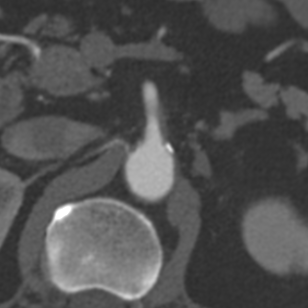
Axial CT angiogram image of the aorta.
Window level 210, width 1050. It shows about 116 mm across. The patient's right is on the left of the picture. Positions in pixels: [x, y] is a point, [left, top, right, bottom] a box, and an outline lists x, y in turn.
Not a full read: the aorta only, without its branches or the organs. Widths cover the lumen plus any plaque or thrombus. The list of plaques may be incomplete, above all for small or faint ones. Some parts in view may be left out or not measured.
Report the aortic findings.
[{"segment": "aorta", "location": "[127, 141, 172, 199]", "finding": "not aneurysmal, dissected or narrowed", "size": "short axis about 17 mm (oblique cut)", "lumen": "about 410 HU", "calcified plaque": "[169, 148], along the left anterior wall"}]